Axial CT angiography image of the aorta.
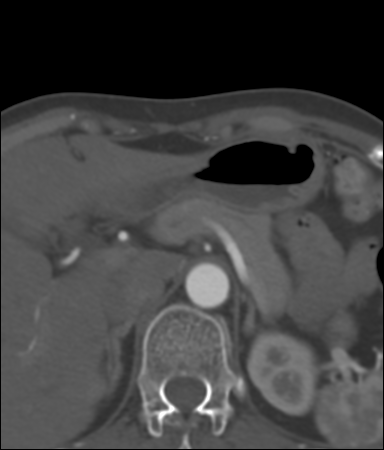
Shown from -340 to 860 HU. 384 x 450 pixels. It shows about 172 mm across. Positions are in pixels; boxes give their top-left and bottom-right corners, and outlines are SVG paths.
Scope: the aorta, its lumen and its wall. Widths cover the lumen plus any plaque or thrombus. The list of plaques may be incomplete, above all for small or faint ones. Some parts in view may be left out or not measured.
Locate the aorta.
Outline M202 263L218 266L227 276V296L218 305L199 306L189 297L186 290V276L195 266Z.
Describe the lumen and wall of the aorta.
Patent lumen: about 510 HU.
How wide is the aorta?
20 x 19 mm.
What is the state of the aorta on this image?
Normal.